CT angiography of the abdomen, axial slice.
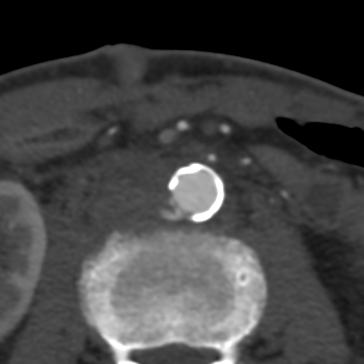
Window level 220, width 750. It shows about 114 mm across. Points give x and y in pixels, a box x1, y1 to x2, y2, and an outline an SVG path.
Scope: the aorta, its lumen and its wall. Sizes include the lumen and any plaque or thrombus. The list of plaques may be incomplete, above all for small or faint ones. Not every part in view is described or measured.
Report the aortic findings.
[{"segment": "abdominal aorta", "location": "x1=170 y1=167 x2=222 y2=219", "finding": "single lumen, without aneurysm or stenosis", "size": "diameter about 17 mm", "contrast-filled lumen": "outline M198 171H204L214 181L216 197L204 211L181 213L172 193L181 178L191 175L196 180Z, near 340 HU", "calcified plaque": "(x=204, y=216)"}]